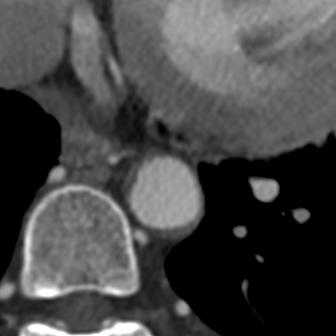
Axial CT angiogram image of the chest.
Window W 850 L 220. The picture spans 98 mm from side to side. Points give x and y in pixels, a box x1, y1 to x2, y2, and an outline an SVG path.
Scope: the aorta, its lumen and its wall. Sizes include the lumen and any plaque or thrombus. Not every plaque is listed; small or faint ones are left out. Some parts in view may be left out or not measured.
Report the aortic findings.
Descending aorta x1=130 y1=157 x2=198 y2=228: normal, 21 x 20 mm.